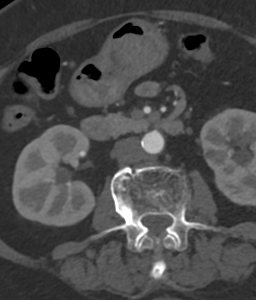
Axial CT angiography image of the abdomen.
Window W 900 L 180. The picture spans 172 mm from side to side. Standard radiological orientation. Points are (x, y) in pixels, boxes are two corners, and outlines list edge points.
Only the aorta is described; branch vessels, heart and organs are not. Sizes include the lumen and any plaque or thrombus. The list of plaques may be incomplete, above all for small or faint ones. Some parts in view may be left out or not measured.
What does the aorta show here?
Abdominal aorta (141, 131)-(163, 153): not aneurysmal, dissected or narrowed, 16 x 15 mm. Calcified plaque: (142, 143), on the right side.